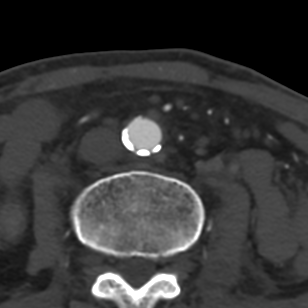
Transverse CT angiogram image through the abdomen.
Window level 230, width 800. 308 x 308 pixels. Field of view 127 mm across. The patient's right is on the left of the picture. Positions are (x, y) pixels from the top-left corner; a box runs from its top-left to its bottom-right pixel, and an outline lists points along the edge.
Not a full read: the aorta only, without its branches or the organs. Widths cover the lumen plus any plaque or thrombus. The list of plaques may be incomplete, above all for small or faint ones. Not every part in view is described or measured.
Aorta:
Abdominal aorta (123, 113)-(161, 156): single lumen, without aneurysm or stenosis, 19 x 16 mm. Contrast-filled lumen: (144, 134), near 390 HU. Calcified plaque: (128, 145), on the right side; (142, 152), on the left posterior side.
Summary:
No aneurysm, dissection or stenosis here. Atherosclerosis, with calcified plaque.